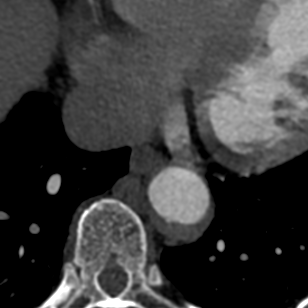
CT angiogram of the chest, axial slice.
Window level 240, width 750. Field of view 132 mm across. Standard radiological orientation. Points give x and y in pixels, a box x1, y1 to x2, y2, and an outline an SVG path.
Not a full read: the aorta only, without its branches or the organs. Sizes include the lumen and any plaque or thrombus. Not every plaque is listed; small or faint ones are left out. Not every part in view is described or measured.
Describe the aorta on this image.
Descending thoracic aorta outline M167 167L191 170L204 184L212 205V214L204 230L186 241H177L166 236L153 218L149 186Z: not aneurysmal, dissected or narrowed, short axis about 26 mm (oblique cut). Patent lumen: outline M167 167L188 168L207 189L209 203L196 222L184 224L177 220H166L153 207L149 197L150 183Z, on the anterior side, about 340 HU. Non-calcified wall material: (x=178, y=231), along the posterior wall, near 70 HU.